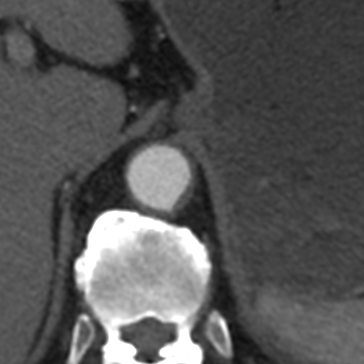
Axial CT angiography image of the aorta.
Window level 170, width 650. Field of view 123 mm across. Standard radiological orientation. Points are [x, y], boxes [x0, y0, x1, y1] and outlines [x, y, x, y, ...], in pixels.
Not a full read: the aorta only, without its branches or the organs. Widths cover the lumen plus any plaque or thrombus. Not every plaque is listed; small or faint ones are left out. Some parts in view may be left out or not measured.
Findings:
Aorta outline [154, 147, 176, 151, 190, 173, 190, 193, 177, 208, 150, 208, 130, 186, 132, 163]: not aneurysmal, dissected or narrowed, 22 x 20 mm. Non-calcified plaque or thrombus: outline [185, 184, 190, 185, 190, 193, 173, 208, 172, 204], on the left posterior side, about 70 HU.
Summary:
No aneurysm, dissection or stenosis here. Atherosclerosis, with non-calcified plaque or thrombus.